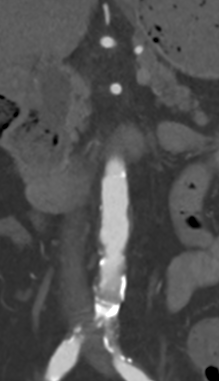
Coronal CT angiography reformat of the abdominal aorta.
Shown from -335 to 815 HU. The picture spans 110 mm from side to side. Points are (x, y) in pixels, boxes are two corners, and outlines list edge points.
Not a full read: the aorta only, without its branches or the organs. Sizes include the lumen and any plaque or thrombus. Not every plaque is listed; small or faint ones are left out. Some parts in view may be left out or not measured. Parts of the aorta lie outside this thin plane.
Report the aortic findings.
Abdominal aorta outline (111, 160) (121, 161) (126, 171) (126, 215) (130, 228) (122, 250) (126, 270) (120, 272) (124, 277) (124, 288) (116, 312) (116, 325) (96, 325) (88, 319) (95, 314) (95, 286) (101, 279) (99, 261) (104, 257) (101, 254) (104, 245) (99, 236) (103, 204) (101, 181): no aneurysm, dissection or stenosis, only partly in this plane. Lumen: outline (111, 160) (121, 161) (124, 168) (114, 176) (126, 179) (128, 234) (122, 250) (122, 281) (116, 293) (105, 295) (99, 285) (100, 268) (105, 264) (104, 245) (100, 239) (101, 181), about 550 HU. Calcified plaque: (102, 262); (114, 310); (123, 175); (123, 279).